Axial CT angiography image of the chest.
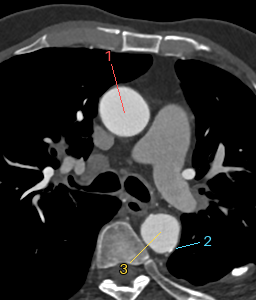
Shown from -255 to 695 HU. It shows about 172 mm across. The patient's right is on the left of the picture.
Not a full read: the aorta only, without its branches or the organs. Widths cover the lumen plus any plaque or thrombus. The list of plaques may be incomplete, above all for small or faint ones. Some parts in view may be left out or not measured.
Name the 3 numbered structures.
1. Patent lumen of the ascending aorta.
2. Wall calcification in the descending aorta.
3. Patent lumen of the descending aorta.
No aneurysm, dissection or stenosis here. Atherosclerosis, with calcified plaque and non-calcified plaque or thrombus.